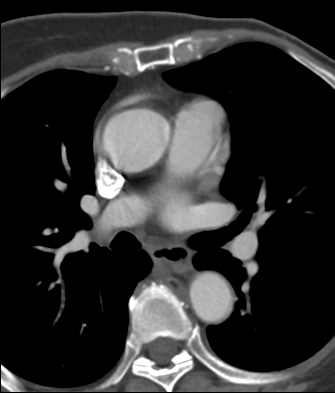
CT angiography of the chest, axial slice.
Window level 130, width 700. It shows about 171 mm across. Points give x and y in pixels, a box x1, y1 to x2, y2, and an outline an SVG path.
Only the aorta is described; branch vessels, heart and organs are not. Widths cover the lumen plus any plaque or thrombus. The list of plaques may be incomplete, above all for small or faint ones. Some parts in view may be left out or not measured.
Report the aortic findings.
[{"segment": "proximal ascending aorta", "location": "outline M128 110L152 111L160 115L169 126L168 142L161 155L152 164L137 171H125L117 168L102 147L103 133L107 124L116 115Z", "finding": "single lumen, without aneurysm or stenosis", "size": "diameter about 33 mm"},
{"segment": "descending thoracic aorta", "location": "outline M202 272H217L222 275L235 295L231 312L219 323H206L186 304V288Z", "finding": "single lumen, without aneurysm or stenosis", "size": "27 x 24 mm", "contrast-filled lumen": "outline M206 272L222 279L231 296V304L228 307L230 309L216 320H204L197 314L191 301V286L199 275Z, about 270 HU", "non-calcified plaque or thrombus": "(x=188, y=301), on the right side"}]